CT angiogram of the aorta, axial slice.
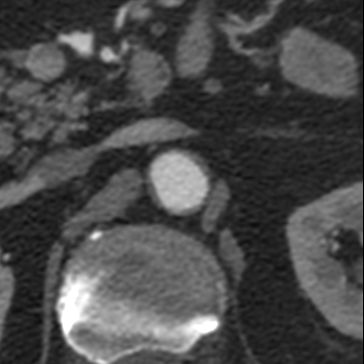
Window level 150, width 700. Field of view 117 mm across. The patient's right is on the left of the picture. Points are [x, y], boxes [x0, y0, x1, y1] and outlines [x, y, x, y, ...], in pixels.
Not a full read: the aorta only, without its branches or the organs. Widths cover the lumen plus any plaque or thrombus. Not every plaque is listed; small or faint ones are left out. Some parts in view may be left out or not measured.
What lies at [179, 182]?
Patent lumen of the aorta.
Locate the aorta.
[154, 151, 207, 207].
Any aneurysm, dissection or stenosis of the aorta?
No aneurysm, dissection or stenosis.
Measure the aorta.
Diameter about 18 mm.
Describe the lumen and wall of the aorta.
Patent lumen: about 300 HU. Non-calcified plaque or thrombus: [196, 159], along the left anterior wall, near 70 HU.